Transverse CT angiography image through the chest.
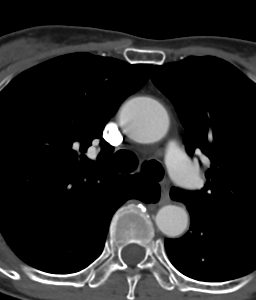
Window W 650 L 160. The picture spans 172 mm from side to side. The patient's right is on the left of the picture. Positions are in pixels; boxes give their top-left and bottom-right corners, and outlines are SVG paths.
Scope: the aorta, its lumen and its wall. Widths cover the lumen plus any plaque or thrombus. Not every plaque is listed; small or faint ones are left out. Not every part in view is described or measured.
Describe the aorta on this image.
Ascending aorta: outline M138 96H147L157 100L165 108L169 117V126L165 135L153 143H139L134 141L122 131L116 121L120 107L127 100Z
- finding: no aneurysm, dissection or stenosis
- size: about 34 mm across
Descending thoracic aorta: outline M169 202L182 204L189 218L187 228L177 236H168L164 234L155 224V215L157 211L164 204Z
- finding: no aneurysm, dissection or stenosis
- size: diameter about 23 mm
- contrast-filled lumen: near 290 HU